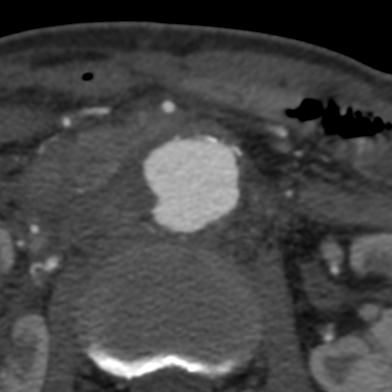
CT angiography of the abdomen, axial slice.
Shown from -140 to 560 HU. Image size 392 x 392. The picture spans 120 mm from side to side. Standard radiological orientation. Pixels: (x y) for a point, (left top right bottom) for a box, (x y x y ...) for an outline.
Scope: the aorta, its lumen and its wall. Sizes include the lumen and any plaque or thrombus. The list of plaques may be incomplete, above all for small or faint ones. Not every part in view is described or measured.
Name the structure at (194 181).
Contrast-filled lumen of the abdominal aorta.
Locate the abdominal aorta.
(137 136 247 231).
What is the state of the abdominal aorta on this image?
Aneurysmal.
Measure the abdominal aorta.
36 x 29 mm.
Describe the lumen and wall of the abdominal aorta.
Contrast-filled lumen: outline (198 136 234 151 238 198 227 213 201 228 172 231 159 224 152 213 158 197 147 184 143 162 165 142 174 138 194 140), about 330 HU. Non-calcified plaque or thrombus: (146 198), on the right side; (242 182), on the left side.